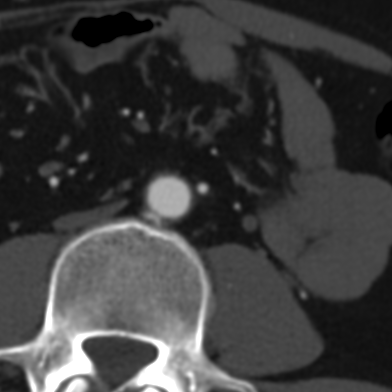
Transverse CT angiogram image through the abdomen.
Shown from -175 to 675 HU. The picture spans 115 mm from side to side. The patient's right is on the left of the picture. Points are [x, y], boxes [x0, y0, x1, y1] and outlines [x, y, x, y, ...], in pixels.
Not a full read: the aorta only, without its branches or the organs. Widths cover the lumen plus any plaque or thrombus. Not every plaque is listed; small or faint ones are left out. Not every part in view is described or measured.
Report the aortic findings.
Abdominal aorta [148, 176, 190, 216]: not aneurysmal, dissected or narrowed, 13 x 12 mm. Contrast-filled lumen: near 400 HU.